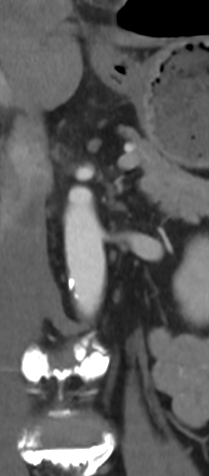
Coronal CT angiogram reformat of the abdominal aorta.
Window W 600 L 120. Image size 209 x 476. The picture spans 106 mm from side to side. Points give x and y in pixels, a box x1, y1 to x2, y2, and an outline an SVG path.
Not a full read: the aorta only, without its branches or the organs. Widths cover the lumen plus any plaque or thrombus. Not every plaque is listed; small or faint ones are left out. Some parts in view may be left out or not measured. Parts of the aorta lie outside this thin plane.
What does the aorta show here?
Abdominal aorta x1=66 y1=191 x2=107 y2=312: no aneurysm, dissection or stenosis, up to about 19 mm wide on this picture. Non-calcified wall material: (x=100, y=301); (x=105, y=280). Calcified plaque: (x=71, y=282).